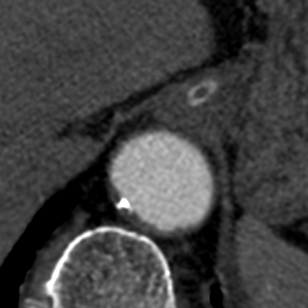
Transverse CT angiography image through the aorta.
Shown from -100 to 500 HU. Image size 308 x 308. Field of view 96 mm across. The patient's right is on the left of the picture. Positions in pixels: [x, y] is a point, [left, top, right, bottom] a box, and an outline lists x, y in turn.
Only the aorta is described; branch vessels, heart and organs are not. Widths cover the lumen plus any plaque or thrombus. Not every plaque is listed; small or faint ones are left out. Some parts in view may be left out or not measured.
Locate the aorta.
Outline [147, 135, 172, 135, 186, 142, 203, 159, 209, 174, 209, 199, 205, 212, 194, 223, 170, 231, 144, 231, 131, 225, 116, 208, 113, 162, 133, 140].
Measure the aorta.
Diameter about 31 mm.
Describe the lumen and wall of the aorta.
Lumen: near 290 HU. Non-calcified plaque or thrombus: [135, 219], on the right posterior side. Wall calcification: [124, 203], along the right posterior wall.
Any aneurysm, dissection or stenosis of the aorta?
Mild dilatation; no dissection or stenosis.